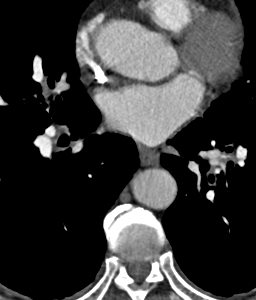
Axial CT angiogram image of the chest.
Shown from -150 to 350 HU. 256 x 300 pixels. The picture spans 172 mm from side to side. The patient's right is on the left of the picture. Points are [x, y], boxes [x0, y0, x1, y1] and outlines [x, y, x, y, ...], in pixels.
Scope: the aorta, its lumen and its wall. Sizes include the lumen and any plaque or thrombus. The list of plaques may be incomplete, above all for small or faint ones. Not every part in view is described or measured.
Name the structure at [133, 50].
Contrast-filled lumen of the proximal ascending aorta.
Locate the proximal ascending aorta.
[95, 20, 178, 80].
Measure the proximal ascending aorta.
About 36 mm wide, cut at a slant.
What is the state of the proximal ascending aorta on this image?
Borderline in width, below aneurysm size; no dissection or stenosis.
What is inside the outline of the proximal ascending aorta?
Contrast-filled lumen: about 200 HU.
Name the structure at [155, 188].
Contrast-filled lumen of the descending thoracic aorta.
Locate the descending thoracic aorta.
[133, 169, 175, 207].
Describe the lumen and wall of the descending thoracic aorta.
Contrast-filled lumen: near 160 HU.
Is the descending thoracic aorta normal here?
Not aneurysmal, dissected or narrowed.
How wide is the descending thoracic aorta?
About 28 mm across.